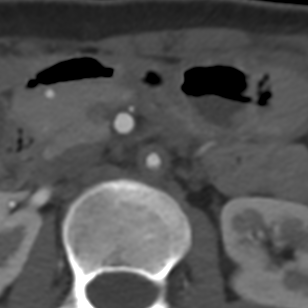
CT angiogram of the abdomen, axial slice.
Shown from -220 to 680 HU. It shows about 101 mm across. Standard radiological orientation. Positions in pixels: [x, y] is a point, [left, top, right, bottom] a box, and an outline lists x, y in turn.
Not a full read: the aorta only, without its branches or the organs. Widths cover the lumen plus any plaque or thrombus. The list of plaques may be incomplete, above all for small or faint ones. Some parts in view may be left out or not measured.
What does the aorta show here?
Abdominal aorta [137, 144, 169, 174]: stenosis, 11 x 10 mm. Lumen: [153, 160], taking 15% of the vessel's area. Non-calcified wall material: [146, 151], around most of the circumference.